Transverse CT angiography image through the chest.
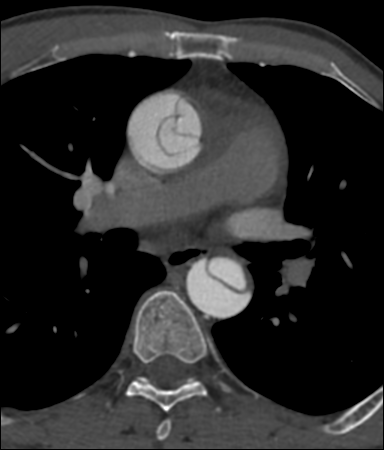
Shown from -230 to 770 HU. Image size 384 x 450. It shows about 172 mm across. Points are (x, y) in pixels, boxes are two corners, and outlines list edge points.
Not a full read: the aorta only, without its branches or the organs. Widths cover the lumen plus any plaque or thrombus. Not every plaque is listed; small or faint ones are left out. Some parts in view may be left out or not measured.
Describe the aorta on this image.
Ascending aorta (129, 93)-(200, 170): dissection, with two lumens, 35 x 32 mm. True lumen: outline (182, 100) (197, 114) (200, 123) (198, 146) (185, 155) (165, 153) (159, 146) (160, 124) (170, 117) (177, 120) (180, 114) (174, 113) (174, 110), along the left wall. False lumen: (144, 127), along the right wall, near 410 HU.
Descending aorta (188, 258)-(251, 317): dissection, measuring 30 by 26 mm. True lumen: outline (213, 258) (228, 258) (234, 261) (242, 270) (245, 287) (235, 288) (221, 278) (210, 266), along the left anterior wall. False lumen: outline (199, 260) (206, 260) (209, 264) (214, 272) (213, 279) (218, 279) (237, 294) (249, 293) (248, 302) (242, 309) (227, 317) (218, 317) (207, 315) (192, 302) (188, 293) (188, 273), along the right posterior wall, about 500 HU.
The ascending aorta is involved: Stanford type A.